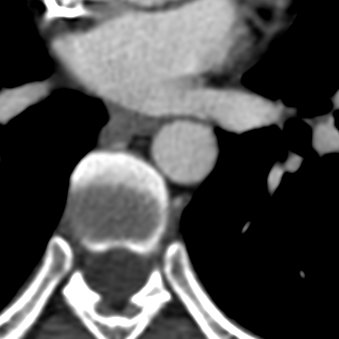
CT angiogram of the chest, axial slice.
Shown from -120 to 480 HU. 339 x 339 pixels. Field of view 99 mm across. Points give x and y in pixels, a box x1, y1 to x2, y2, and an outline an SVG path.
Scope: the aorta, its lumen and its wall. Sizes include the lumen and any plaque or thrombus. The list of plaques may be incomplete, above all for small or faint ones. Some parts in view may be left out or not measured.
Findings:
Descending aorta x1=152 y1=121 x2=214 y2=180: unremarkable, diameter about 18 mm. Contrast-filled lumen: about 280 HU.
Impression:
Normal aorta here.